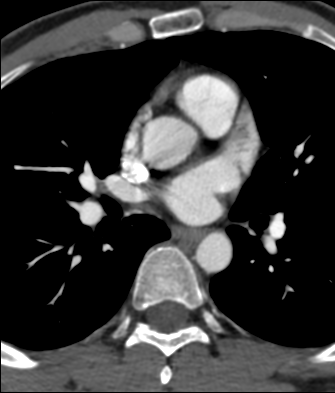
CT angiogram of the chest, axial slice.
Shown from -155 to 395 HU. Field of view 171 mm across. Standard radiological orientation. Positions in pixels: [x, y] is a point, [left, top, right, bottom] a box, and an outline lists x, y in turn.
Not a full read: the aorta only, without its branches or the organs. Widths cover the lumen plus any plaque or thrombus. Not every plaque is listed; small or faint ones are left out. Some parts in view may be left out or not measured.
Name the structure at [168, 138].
Patent lumen of the ascending aorta.
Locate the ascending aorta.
[143, 118, 195, 167].
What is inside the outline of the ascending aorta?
Patent lumen: near 260 HU.
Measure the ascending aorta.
About 25 mm wide, cut at a slant.
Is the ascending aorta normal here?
Unremarkable.
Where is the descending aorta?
[197, 233, 230, 270].
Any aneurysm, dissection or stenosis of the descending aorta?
Normal.
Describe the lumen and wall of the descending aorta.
Patent lumen: about 270 HU.
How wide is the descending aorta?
20 x 17 mm.